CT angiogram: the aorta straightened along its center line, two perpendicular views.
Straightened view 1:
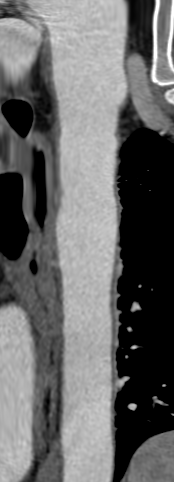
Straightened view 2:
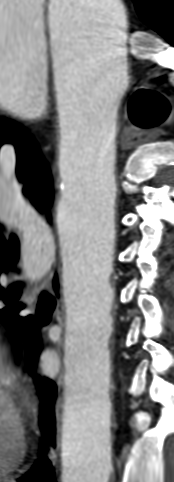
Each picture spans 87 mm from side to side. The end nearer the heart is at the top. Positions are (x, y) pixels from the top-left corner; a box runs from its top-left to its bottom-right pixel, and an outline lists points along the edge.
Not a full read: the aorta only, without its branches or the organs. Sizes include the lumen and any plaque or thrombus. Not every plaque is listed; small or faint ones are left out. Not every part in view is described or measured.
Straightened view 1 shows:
Aorta from the ascending part to the descending thoracic part outline (27, 0) (123, 0) (125, 5) (122, 59) (127, 89) (116, 112) (113, 134) (117, 226) (109, 286) (109, 481) (63, 481) (65, 316) (58, 274) (61, 247) (56, 236) (62, 197) (62, 130) (48, 28): mild dilatation in the arch, up to about 37 mm wide on this picture.
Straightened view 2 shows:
Aorta from the ascending part to the descending thoracic part outline (50, 0) (119, 0) (126, 18) (128, 80) (115, 117) (115, 231) (108, 281) (113, 290) (109, 312) (111, 331) (107, 339) (107, 345) (111, 345) (107, 348) (112, 481) (62, 481) (67, 317) (64, 266) (56, 220) (62, 195) (59, 185) (61, 134) (47, 18): mild dilatation in the arch, up to about 38 mm wide on this picture. Wall calcification: (62, 186).
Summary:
Mild dilatation of the aortic arch. Atherosclerosis, with aortic wall calcification.